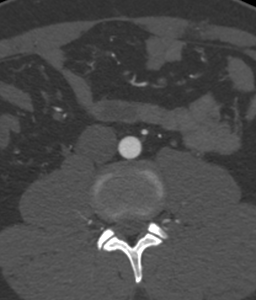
CT angiogram of the abdomen, axial slice.
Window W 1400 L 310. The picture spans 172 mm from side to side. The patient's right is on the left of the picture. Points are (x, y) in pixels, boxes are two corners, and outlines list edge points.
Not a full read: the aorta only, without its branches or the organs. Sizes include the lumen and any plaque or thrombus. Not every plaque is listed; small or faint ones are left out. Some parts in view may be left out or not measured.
FINDINGS
Abdominal aorta (118, 136)-(140, 158): normal, measuring 16 by 15 mm.
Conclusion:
Normal aorta here.